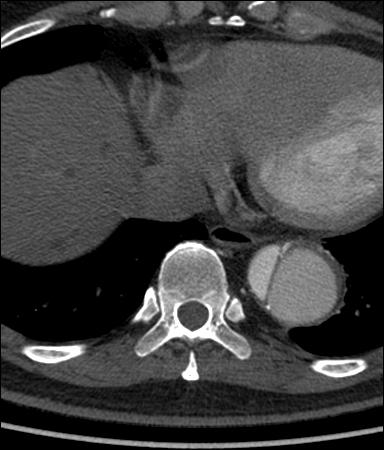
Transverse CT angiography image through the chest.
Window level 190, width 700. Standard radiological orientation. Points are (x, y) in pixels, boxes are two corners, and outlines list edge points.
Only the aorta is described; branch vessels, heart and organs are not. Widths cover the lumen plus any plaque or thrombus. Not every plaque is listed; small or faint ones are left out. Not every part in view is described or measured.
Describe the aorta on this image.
Descending aorta (248, 240)-(336, 324): dissection. True lumen: (263, 268), along the right anterior wall. False lumen: outline (286, 248) (290, 251) (302, 248) (315, 252) (329, 266) (335, 276) (335, 302) (326, 314) (306, 323) (288, 324) (279, 320) (269, 310) (270, 290), along the left posterior wall, near 210 HU. Wall calcification: (268, 307), on the right posterior side.